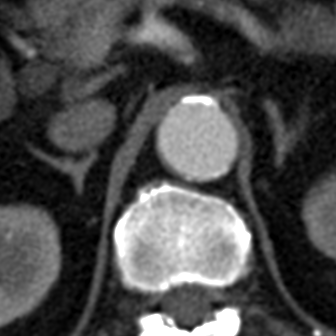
Transverse CT angiogram image through the aorta.
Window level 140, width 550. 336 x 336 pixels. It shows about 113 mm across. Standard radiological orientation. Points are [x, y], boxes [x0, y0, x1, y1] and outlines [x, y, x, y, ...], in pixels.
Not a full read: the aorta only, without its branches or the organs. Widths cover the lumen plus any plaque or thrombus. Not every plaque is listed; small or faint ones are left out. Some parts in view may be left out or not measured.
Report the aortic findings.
Aorta [159, 97, 236, 179]: single lumen, without aneurysm or stenosis, diameter about 27 mm. Calcified plaque: [206, 100], along the anterior wall.